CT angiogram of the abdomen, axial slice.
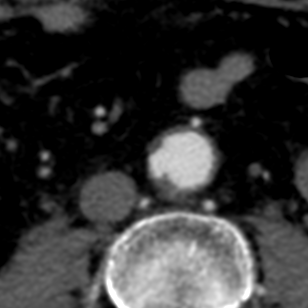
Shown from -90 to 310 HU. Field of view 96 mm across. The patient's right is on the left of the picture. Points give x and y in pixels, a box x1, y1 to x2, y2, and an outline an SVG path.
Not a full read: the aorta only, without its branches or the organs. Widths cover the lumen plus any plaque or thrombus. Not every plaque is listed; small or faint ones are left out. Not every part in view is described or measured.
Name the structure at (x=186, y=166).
Patent lumen of the abdominal aorta.
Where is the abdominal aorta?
Outline M178 124H191L204 131L218 156V167L211 181L186 197H174L161 190L147 165V153L154 140Z.
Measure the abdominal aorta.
About 22 mm across.
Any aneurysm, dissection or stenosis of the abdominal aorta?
No aneurysm, dissection or stenosis.
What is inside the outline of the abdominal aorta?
Patent lumen: outline M184 133L202 137L211 155L205 178L193 186H178L166 171L156 175L150 160L165 146L167 137Z. Non-calcified wall material: outline M215 153L218 156L215 175L194 194L174 197L152 179L165 172L178 187H195L206 178Z, along the posterior wall; (x=174, y=130), on the anterior side.